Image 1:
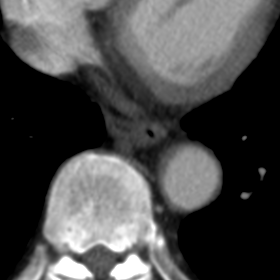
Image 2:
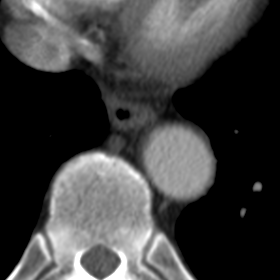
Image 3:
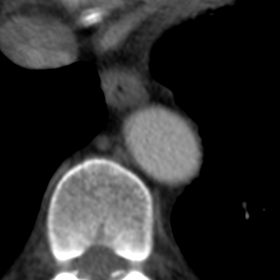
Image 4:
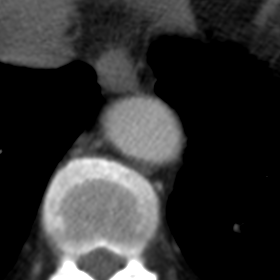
Axial CT angiogram series of the aorta from top to bottom.
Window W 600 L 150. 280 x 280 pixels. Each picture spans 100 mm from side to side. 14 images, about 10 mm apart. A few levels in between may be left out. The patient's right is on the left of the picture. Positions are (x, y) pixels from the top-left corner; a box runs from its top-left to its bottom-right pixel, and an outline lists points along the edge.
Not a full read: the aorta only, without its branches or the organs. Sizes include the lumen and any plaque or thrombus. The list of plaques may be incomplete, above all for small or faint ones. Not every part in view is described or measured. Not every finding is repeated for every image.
Image 2. Descending aorta (142, 122)-(210, 196): not aneurysmal, dissected or narrowed, about 22 mm wide, cut at a slant. Non-calcified wall material: (147, 140), on the right anterior side; (160, 127), on the anterior side.
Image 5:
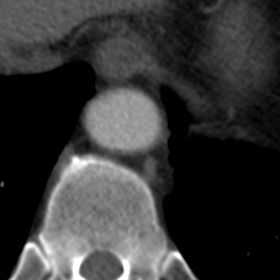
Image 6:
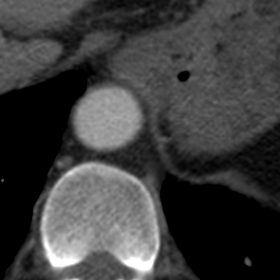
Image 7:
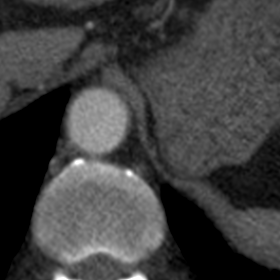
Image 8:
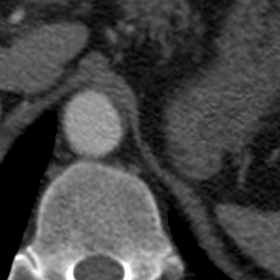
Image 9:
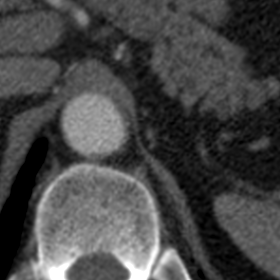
Image 8. Aorta (67, 90)-(128, 153): no aneurysm, dissection or stenosis, measuring 22 by 22 mm. Non-calcified wall material: (122, 115), on the left side.
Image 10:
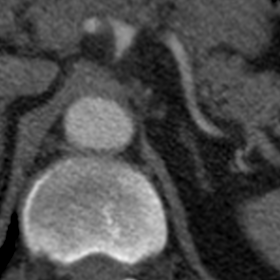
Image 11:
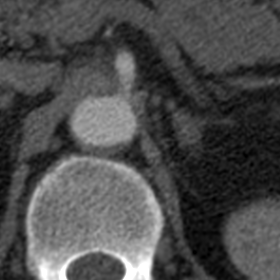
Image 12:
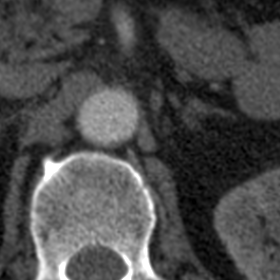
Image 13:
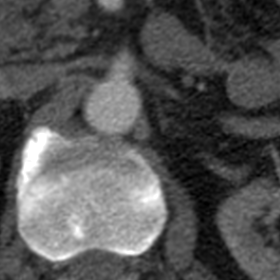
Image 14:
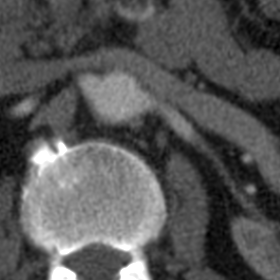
Image 14. Abdominal aorta (89, 73)-(143, 125): not aneurysmal, dissected or narrowed, measuring 20 by 19 mm. Contrast-filled lumen: (116, 96). Non-calcified wall material: (102, 120), along the right posterior wall; (134, 118), on the left posterior side.
IMPRESSION
No aneurysm, dissection or stenosis on these images. Atherosclerosis, with non-calcified plaque or thrombus.